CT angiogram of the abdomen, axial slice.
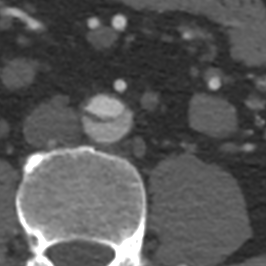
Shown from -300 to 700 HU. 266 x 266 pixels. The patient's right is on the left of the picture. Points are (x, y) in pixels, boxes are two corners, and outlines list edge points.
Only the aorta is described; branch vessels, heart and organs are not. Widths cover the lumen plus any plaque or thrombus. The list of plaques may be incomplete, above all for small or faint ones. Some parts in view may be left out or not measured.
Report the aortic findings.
[{"segment": "abdominal aorta", "location": "(85, 95)-(128, 140)", "finding": "dissection", "true lumen": "(104, 106), on the anterior side", "false lumen": "outline (125, 116) (128, 117) (128, 122) (124, 123) (126, 131) (114, 140) (97, 140) (96, 136) (85, 130) (88, 121) (121, 123), on the posterior side, near 270 HU"}]